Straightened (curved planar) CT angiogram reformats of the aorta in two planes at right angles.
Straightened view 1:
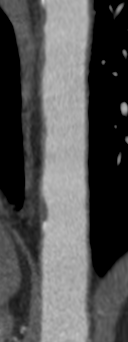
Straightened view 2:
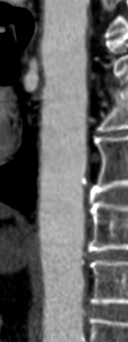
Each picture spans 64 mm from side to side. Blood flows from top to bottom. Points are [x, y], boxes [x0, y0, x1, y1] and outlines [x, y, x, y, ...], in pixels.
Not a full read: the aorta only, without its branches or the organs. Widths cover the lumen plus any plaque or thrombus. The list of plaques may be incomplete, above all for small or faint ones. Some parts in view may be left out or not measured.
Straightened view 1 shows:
Aorta from the descending thoracic part to the diaphragm [38, 0, 92, 341]: no aneurysm, dissection or stenosis, up to about 24 mm wide on this picture. Non-calcified wall material: [43, 15]; [43, 123]; outline [40, 194, 47, 207, 47, 217, 44, 221, 41, 221, 38, 214, 41, 204].
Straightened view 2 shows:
Aorta from the descending thoracic part to the diaphragm [37, 0, 93, 341]: single lumen, without aneurysm or stenosis, up to about 24 mm wide on this picture. Non-calcified wall material: [86, 221]; [87, 36]. Wall calcification: [83, 180].
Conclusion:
No aneurysm, dissection or stenosis here. Atherosclerosis, with calcified and non-calcified wall material.